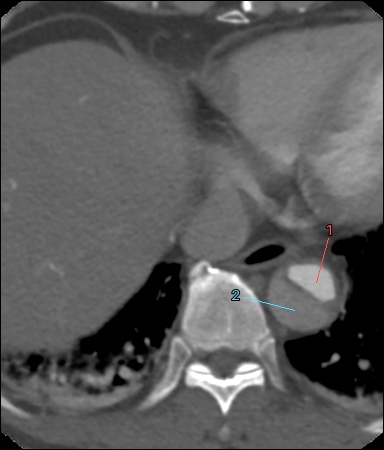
CT angiogram of the chest, axial slice.
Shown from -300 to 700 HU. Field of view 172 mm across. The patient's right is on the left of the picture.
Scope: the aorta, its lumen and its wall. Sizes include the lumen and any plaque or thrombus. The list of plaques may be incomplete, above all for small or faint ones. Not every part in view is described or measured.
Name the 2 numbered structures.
1. True lumen of the descending aorta.
2. False lumen of the descending aorta.
Dissection of the descending aorta.